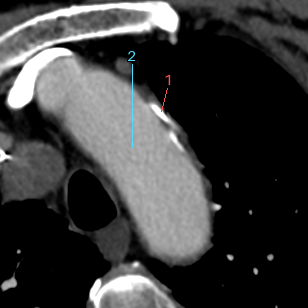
CT angiogram of the upper chest, axial slice.
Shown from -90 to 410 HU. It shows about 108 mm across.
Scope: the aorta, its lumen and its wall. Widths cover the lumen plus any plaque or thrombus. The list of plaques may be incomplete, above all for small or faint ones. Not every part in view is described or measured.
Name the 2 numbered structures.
1. Calcified plaque in the aortic arch.
2. Contrast-filled lumen of the aortic arch.
No aneurysm, dissection or stenosis here. Atherosclerosis, with calcified plaque.